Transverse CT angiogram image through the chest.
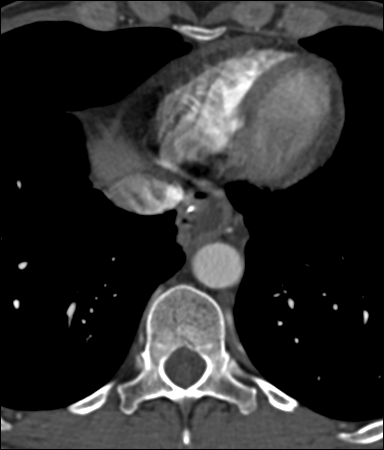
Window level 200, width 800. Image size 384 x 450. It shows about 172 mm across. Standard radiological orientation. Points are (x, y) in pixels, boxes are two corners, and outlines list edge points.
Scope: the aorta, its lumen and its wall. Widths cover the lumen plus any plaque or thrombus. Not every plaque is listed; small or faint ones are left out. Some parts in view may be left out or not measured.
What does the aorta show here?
Descending thoracic aorta (195, 245)-(240, 287): not aneurysmal, dissected or narrowed, about 20 mm across.